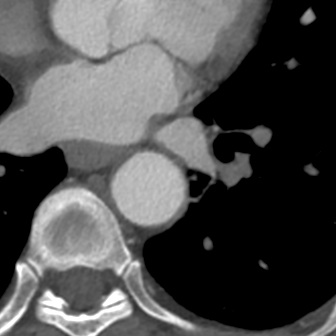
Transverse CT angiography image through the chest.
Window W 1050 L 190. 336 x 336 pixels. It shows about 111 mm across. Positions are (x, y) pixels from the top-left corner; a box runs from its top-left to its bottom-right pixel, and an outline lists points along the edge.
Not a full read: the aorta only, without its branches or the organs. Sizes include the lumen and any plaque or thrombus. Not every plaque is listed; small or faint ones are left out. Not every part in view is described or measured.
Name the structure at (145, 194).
Contrast-filled lumen of the descending aorta.
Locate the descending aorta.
(112, 151)-(184, 223).
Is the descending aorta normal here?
No aneurysm, dissection or stenosis.
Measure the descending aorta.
Measuring 24 by 24 mm.
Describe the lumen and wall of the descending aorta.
Contrast-filled lumen: about 430 HU.